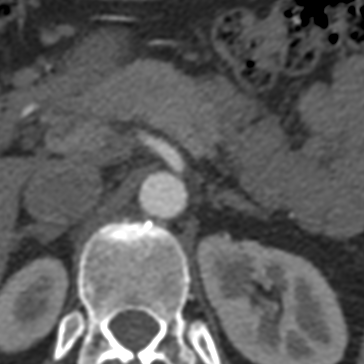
Axial CT angiography image of the abdomen.
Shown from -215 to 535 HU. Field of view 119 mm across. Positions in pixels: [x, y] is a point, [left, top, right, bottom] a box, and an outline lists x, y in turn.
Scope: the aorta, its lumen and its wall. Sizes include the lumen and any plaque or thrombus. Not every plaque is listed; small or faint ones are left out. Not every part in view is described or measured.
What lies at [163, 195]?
Patent lumen of the abdominal aorta.
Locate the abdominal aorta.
[142, 173, 184, 215].
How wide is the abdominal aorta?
15 x 14 mm.
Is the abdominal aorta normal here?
Unremarkable.
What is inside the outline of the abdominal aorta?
Patent lumen: about 300 HU.